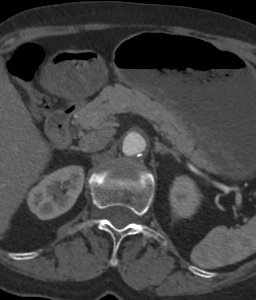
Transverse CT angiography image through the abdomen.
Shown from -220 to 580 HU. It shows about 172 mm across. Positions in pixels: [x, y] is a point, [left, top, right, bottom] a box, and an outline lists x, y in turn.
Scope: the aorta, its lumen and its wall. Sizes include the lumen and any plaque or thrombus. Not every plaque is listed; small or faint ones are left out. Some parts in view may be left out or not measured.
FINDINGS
Abdominal aorta [123, 133, 145, 156]: no aneurysm, dissection or stenosis, 16 x 15 mm. Contrast-filled lumen: about 300 HU. Wall calcification: [139, 155], along the left posterior wall.
Impression:
No aneurysm, dissection or stenosis here. Atherosclerosis, with calcified plaque.